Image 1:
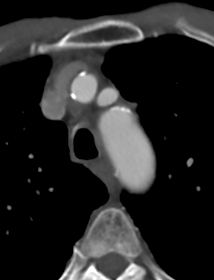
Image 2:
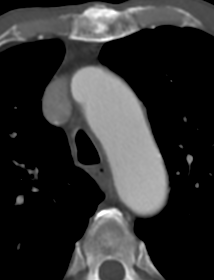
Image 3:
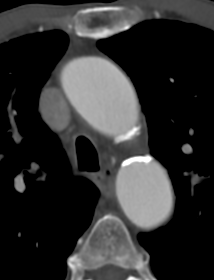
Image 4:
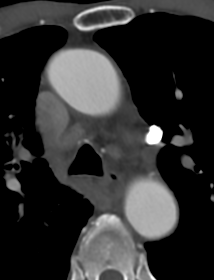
Consecutive axial CT angiography images running from head to feet.
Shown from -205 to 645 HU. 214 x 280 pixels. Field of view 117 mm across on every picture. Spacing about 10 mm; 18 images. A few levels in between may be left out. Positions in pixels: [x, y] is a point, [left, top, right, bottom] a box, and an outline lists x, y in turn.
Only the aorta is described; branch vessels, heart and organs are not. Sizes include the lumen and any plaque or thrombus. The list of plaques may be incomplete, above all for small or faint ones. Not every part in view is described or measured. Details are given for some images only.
Image 3. Ascending aorta [62, 57, 140, 143]: single lumen, without aneurysm or stenosis, seen along its length, about 31 mm in width. Wall calcification: [132, 132]. Descending thoracic aorta [116, 154, 170, 226]: no aneurysm, dissection or stenosis, short axis about 29 mm (oblique cut). Wall calcification: [140, 158], along the anterior wall.
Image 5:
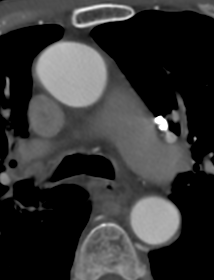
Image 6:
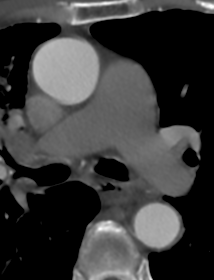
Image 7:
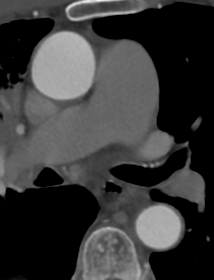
Image 7. Proximal ascending aorta [32, 32, 93, 98]: borderline calibre; not dissected or narrowed, measuring 37 by 33 mm. Descending thoracic aorta [137, 206, 179, 247]: single lumen, without aneurysm or stenosis, about 23 mm across.
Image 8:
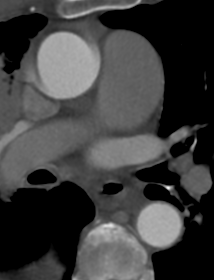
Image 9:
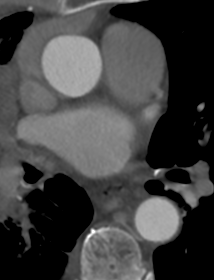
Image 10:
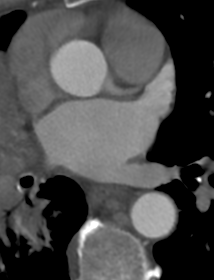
Image 10. Descending thoracic aorta [133, 195, 173, 235]: single lumen, without aneurysm or stenosis, measuring 23 by 22 mm.
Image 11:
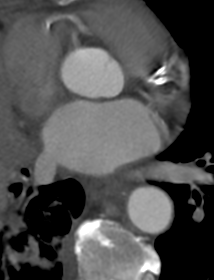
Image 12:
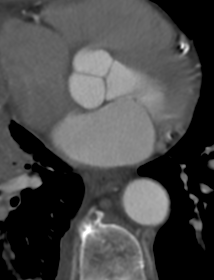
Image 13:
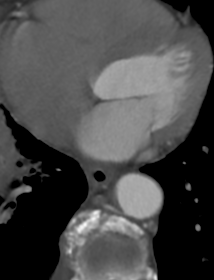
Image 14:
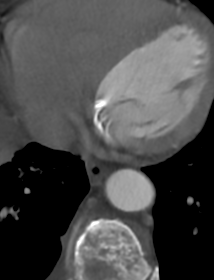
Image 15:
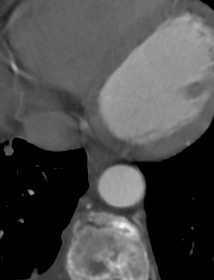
Image 13. Aorta [117, 175, 159, 216]: single lumen, without aneurysm or stenosis, measuring 25 by 21 mm.
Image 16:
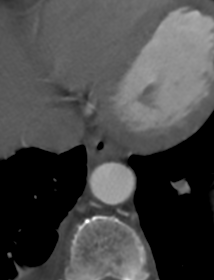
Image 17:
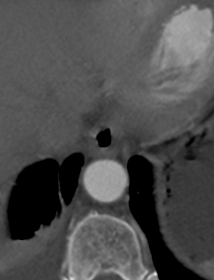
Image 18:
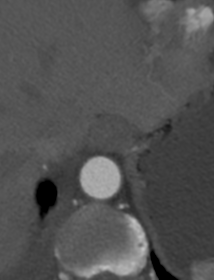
Image 17. Aorta [85, 162, 124, 200]: single lumen, without aneurysm or stenosis, diameter about 22 mm.
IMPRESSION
Borderline calibre of the ascending aorta, seen from images 5 to 7. No dissection or stenosis on these images. Atherosclerosis, with calcified plaque.